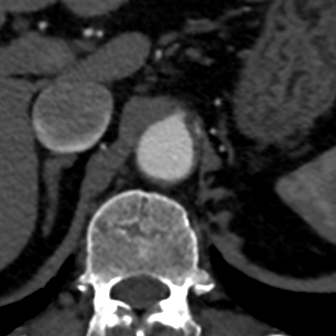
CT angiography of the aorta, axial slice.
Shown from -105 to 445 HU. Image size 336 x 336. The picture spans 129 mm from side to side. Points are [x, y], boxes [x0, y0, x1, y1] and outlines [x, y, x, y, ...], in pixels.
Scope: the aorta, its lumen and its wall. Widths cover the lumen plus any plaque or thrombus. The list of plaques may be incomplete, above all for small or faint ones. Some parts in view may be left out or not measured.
Findings:
Aorta [138, 118, 198, 180]: single lumen, without aneurysm or stenosis, 25 x 23 mm.
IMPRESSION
No aneurysm, dissection or stenosis here.